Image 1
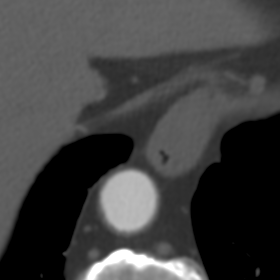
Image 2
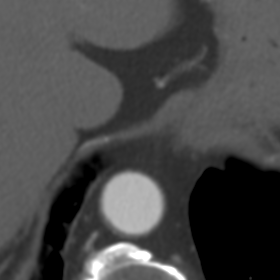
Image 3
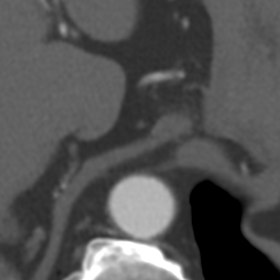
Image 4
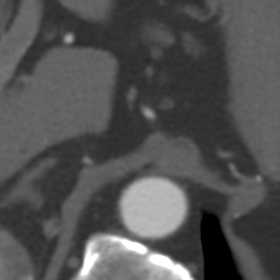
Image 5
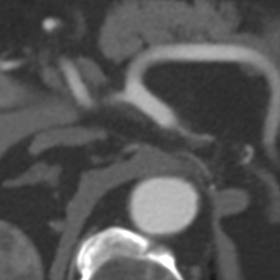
CT angiography of the aorta, axial stack going downward.
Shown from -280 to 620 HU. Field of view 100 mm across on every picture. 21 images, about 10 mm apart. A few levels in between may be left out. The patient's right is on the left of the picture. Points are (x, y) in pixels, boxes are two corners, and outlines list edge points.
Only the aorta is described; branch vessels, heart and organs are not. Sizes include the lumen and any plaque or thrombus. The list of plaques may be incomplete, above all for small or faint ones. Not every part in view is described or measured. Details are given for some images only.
Image 3. Aorta (109, 176)-(174, 237): single lumen, without aneurysm or stenosis, 24 x 22 mm.
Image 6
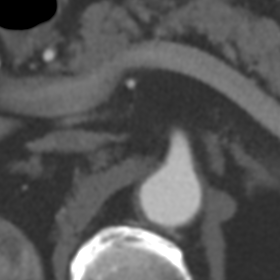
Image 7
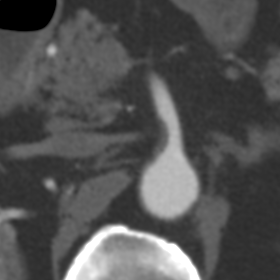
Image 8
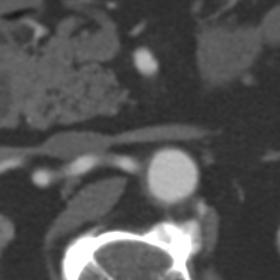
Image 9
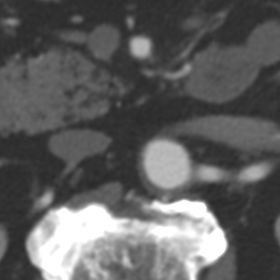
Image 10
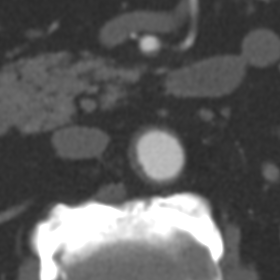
Image 9. Abdominal aorta (141, 138)-(191, 192): not aneurysmal, dissected or narrowed, 20 x 18 mm.
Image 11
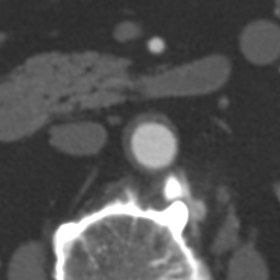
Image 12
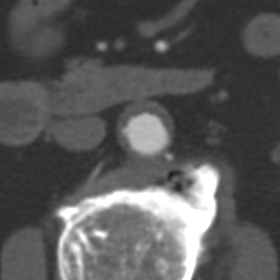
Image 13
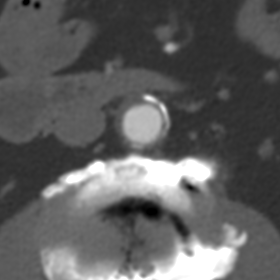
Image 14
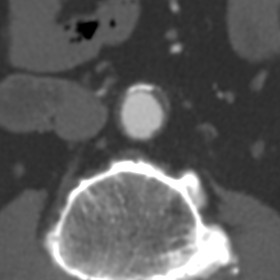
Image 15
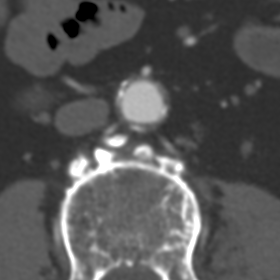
Image 12. Abdominal aorta (118, 102)-(172, 156): not aneurysmal, dissected or narrowed, 21 x 19 mm. Contrast-filled lumen: (146, 134). Non-calcified wall material: (124, 143), on the right posterior side; (151, 107), along the anterior wall.
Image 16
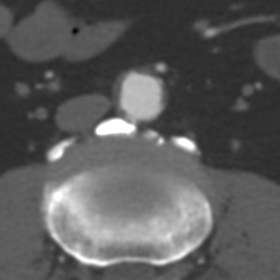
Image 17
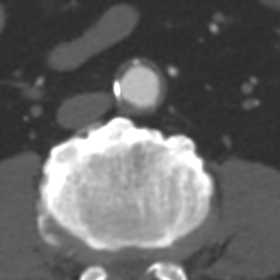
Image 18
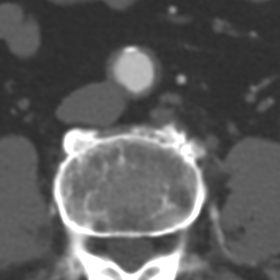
Image 16. Abdominal aorta (113, 67)-(166, 122): no aneurysm, dissection or stenosis, about 20 mm across. Contrast-filled lumen: (140, 97). Non-calcified wall material: (116, 89), on the right side.
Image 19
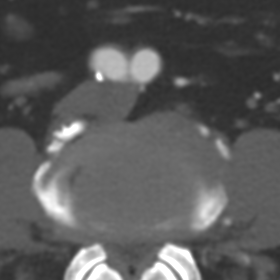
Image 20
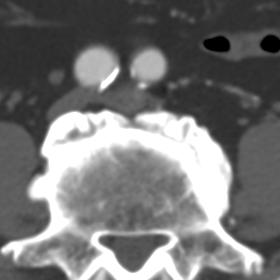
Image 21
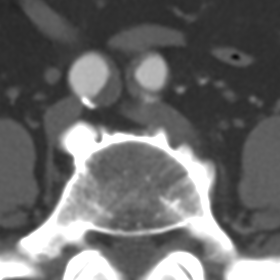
Image 19. Abdominal aorta (92, 46)-(159, 85): without aneurysm or stenosis, at or near the bifurcation, short axis about 12 mm. Calcified plaque: (99, 76).
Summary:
No aneurysm, dissection or stenosis on these images. Atherosclerosis, with calcified and non-calcified wall material.